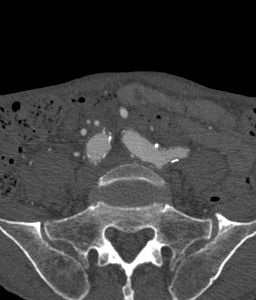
CT angiography of the lower abdomen, axial slice.
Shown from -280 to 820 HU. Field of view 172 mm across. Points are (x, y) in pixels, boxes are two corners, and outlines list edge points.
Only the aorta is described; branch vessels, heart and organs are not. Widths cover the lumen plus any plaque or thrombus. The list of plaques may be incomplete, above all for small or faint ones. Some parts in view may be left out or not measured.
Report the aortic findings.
Right iliac artery (104, 137): no dissection or stenosis seen.
Left iliac artery (131, 140): no dissection or stenosis seen.